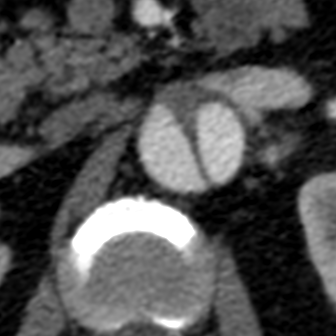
Axial CT angiography image of the abdomen.
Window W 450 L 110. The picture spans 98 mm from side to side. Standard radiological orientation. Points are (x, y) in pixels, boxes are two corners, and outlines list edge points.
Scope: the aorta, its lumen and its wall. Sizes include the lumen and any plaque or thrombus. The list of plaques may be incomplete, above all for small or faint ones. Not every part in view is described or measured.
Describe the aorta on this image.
Abdominal aorta (140, 86)-(242, 190): dissected, with a true and a false lumen, diameter about 30 mm. True lumen: (220, 149), on the left side. False lumen: outline (156, 104) (161, 104) (173, 116) (173, 123) (180, 125) (203, 188) (170, 188) (147, 169) (140, 137), on the right posterior side, about 210 HU. Non-calcified wall material: outline (181, 86) (201, 86) (221, 97) (196, 112) (199, 164) (181, 125) (174, 123) (174, 116) (159, 101), on the anterior side.